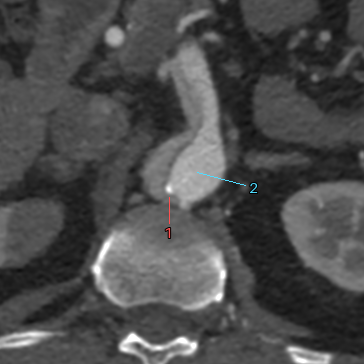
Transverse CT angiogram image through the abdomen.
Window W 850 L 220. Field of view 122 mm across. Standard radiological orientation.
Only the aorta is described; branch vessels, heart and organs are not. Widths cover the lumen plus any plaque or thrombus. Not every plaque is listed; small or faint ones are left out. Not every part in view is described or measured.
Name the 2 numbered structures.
1. Wall calcification in the abdominal aorta.
2. True lumen of the abdominal aorta.
Dissection of the abdominal aorta. Calcified plaque.